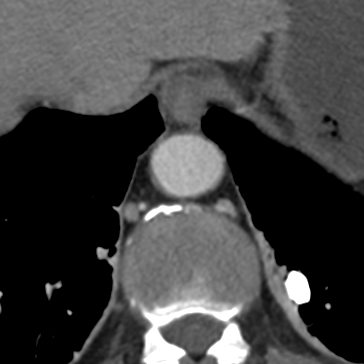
Axial CT angiography image of the aorta.
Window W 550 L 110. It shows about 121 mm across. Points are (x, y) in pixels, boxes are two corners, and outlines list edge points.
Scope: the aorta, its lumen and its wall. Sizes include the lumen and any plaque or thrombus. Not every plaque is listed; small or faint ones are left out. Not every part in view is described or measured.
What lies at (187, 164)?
Contrast-filled lumen of the aorta.
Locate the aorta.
(154, 136)-(221, 195).
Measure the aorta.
About 21 mm across.
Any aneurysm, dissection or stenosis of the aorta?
Not aneurysmal, dissected or narrowed.
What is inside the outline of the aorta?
Contrast-filled lumen: near 210 HU.